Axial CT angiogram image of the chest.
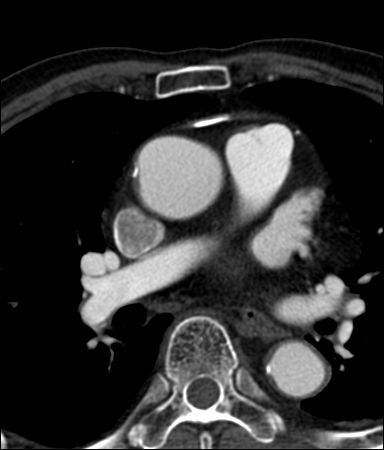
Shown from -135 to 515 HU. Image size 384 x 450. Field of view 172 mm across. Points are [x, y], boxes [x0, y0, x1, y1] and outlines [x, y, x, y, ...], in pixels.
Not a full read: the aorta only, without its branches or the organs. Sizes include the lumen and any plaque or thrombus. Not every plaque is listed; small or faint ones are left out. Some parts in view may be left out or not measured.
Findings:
Descending thoracic aorta outline [291, 342, 305, 345, 323, 365, 323, 380, 311, 392, 303, 395, 290, 395, 282, 390, 276, 390, 264, 375, 263, 361, 266, 355, 276, 344]: not aneurysmal, dissected or narrowed, measuring 28 by 23 mm. Non-calcified wall material: [271, 381], on the right posterior side, about 40 HU. Calcified plaque: [268, 369], along the right wall.
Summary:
No aneurysm, dissection or stenosis here. Atherosclerosis, with calcified plaque and non-calcified plaque or thrombus.